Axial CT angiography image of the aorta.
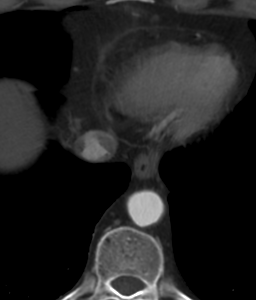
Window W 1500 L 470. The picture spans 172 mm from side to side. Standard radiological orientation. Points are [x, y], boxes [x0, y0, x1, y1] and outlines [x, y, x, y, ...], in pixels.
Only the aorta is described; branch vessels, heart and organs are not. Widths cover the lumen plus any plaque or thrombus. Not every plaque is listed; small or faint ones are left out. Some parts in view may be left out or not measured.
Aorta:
Aorta outline [141, 191, 152, 191, 159, 196, 163, 204, 163, 211, 158, 219, 144, 226, 138, 225, 132, 219, 128, 211, 129, 198, 134, 193]: single lumen, without aneurysm or stenosis, about 24 mm across. Patent lumen: near 790 HU.
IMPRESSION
No aneurysm, dissection or stenosis here.